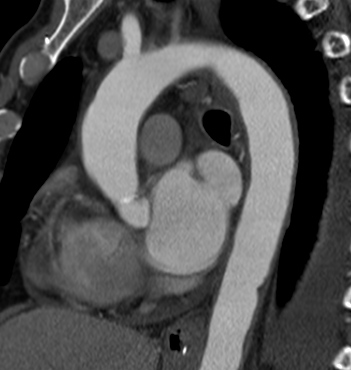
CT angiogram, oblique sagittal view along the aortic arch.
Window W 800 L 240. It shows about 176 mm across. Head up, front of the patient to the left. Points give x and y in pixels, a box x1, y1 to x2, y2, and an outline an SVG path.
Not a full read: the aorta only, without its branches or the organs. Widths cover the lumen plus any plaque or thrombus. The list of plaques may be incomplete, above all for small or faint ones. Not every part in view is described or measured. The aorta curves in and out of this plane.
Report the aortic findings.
Aorta from the ascending part to the diaphragm: outline M134 40L145 55L173 43L236 50L257 62L284 98L294 153L291 186L236 369H200L252 179L248 131L233 90L206 64L184 71L157 93L136 127L134 194H106L85 165L84 117L126 42Z
- finding: no aneurysm, dissection or stenosis
- size: greatest width here about 27 mm
- non-calcified wall material: (x=259, y=289)